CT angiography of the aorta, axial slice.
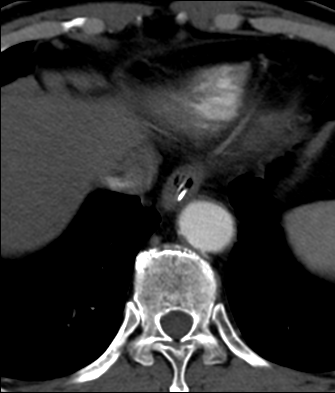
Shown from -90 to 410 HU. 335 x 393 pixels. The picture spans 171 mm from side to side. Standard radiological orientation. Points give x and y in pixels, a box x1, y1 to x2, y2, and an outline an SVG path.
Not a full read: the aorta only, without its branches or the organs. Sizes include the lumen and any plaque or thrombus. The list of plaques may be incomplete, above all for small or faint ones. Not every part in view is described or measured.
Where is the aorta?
x1=179 y1=202 x2=231 y2=252.
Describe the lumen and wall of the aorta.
Contrast-filled lumen: near 260 HU.
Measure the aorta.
28 x 25 mm.
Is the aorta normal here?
Single lumen, without aneurysm or stenosis.